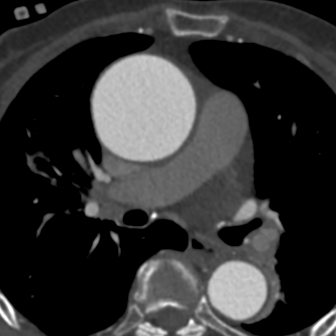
CT angiogram of the chest, axial slice.
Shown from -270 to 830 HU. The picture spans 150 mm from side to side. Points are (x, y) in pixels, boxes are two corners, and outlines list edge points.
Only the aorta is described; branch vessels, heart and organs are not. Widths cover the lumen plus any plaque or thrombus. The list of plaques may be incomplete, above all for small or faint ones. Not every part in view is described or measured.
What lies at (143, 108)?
Lumen of the ascending aorta.
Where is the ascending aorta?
(92, 55)-(195, 160).
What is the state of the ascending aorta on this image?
Aneurysmal.
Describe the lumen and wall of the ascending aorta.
Lumen: about 530 HU.
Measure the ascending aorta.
About 47 mm across.
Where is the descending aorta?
(208, 262)-(266, 318).
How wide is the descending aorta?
26 x 25 mm.
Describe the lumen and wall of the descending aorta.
Lumen: about 570 HU.
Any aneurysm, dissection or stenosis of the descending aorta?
No aneurysm, dissection or stenosis.